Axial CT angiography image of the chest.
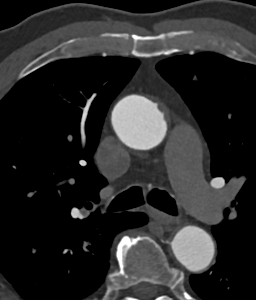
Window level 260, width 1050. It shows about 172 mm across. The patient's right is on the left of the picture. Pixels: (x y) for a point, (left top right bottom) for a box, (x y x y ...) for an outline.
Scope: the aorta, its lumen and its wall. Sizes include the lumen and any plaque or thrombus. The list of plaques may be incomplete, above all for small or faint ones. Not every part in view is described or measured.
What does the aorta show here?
Ascending aorta: outline (130 95 142 96 155 103 157 109 163 114 163 119 167 123 167 132 162 139 156 145 148 149 138 149 125 144 119 138 113 127 112 111 114 107 120 100)
- finding: borderline calibre; not dissected or narrowed
- size: about 37 mm across
- contrast-filled lumen: near 530 HU
Descending thoracic aorta: outline (187 226 194 226 203 230 213 243 213 254 209 263 198 270 190 270 187 268 176 257 172 249 174 237 181 229)
- finding: not aneurysmal, dissected or narrowed
- size: about 28 mm across